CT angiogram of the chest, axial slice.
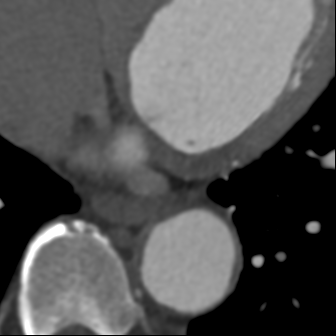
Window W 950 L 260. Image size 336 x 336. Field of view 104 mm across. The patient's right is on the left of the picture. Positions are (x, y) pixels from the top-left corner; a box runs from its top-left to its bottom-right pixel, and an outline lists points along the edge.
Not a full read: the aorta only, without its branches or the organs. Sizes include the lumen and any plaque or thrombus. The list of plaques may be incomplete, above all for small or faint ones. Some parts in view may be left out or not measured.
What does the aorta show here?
[{"segment": "descending thoracic aorta", "location": "(142, 211)-(234, 311)", "finding": "no aneurysm, dissection or stenosis", "size": "about 30 mm across", "lumen": "about 360 HU"}]